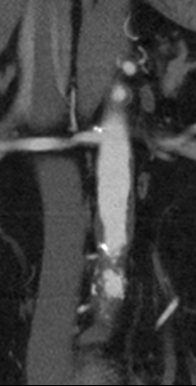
CT angiography of the abdomen, coronal view.
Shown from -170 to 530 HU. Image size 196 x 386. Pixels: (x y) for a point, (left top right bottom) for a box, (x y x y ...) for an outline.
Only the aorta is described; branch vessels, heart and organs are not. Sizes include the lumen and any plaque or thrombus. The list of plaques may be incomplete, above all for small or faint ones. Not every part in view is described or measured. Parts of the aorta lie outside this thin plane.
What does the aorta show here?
Abdominal aorta: (91 118 133 313)
- finding: no aneurysm, dissection or stenosis
- patent lumen: outline (111 118 119 121 126 136 129 186 124 208 125 242 115 250 117 255 109 256 99 204 99 158 103 150 101 142 93 139 91 134 102 130)
- non-calcified plaque or thrombus: outline (97 204 100 206 100 218 105 228 104 243 97 240); outline (100 254 112 268 116 265 112 256 120 256 126 264 125 275 119 271 114 273 110 269 102 274 107 280 105 282 107 295 115 298 115 305 111 313 97 312 101 304 93 289 94 280 101 274 94 272 94 264); outline (130 185 133 186 131 194 133 200 129 234 126 235 125 208)
- wall calcification: (99 130)